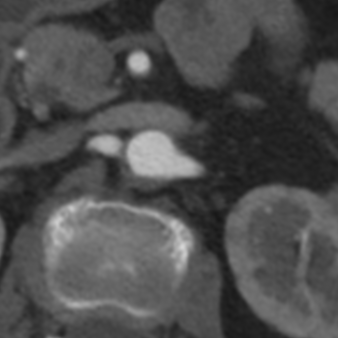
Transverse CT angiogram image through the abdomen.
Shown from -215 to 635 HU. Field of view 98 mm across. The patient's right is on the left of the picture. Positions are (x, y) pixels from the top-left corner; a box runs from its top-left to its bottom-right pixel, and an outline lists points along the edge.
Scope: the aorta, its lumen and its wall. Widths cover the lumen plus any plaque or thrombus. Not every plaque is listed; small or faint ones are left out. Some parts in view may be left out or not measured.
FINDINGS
Abdominal aorta (119, 130)-(180, 187): not aneurysmal, dissected or narrowed, measuring 18 by 17 mm. Patent lumen: (151, 154), about 400 HU. Non-calcified plaque or thrombus: outline (125, 163) (132, 176) (163, 178) (165, 182) (158, 187) (140, 187) (131, 175) (125, 174), along the posterior wall.
Summary:
No aneurysm, dissection or stenosis here. Non-calcified plaque or thrombus.